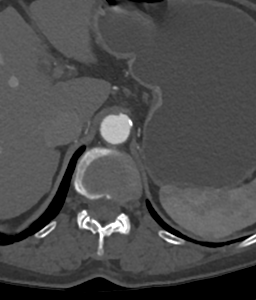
Transverse CT angiogram image through the aorta.
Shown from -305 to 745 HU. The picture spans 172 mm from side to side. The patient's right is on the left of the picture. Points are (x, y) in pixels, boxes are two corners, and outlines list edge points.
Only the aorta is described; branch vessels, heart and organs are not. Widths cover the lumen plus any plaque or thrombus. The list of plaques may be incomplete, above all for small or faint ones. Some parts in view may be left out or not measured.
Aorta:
Aorta (101, 115)-(132, 142): single lumen, without aneurysm or stenosis, measuring 22 by 18 mm. Wall calcification: (130, 122), along the left anterior wall.
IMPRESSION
No aneurysm, dissection or stenosis here. Atherosclerosis, with aortic wall calcification.